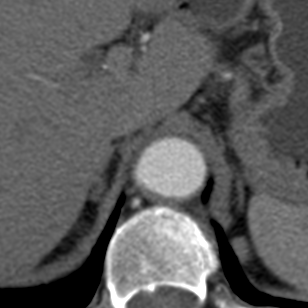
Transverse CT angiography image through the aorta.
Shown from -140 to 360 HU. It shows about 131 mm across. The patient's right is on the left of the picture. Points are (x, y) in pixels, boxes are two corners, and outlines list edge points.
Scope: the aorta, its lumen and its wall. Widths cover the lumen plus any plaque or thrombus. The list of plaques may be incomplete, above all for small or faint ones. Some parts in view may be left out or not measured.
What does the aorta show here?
[{"segment": "aorta", "location": "(137, 138)-(204, 205)", "finding": "mild dilatation", "size": "30 x 29 mm", "patent lumen": "(173, 167), near 220 HU", "non-calcified plaque or thrombus": "(166, 200), along the posterior wall"}]